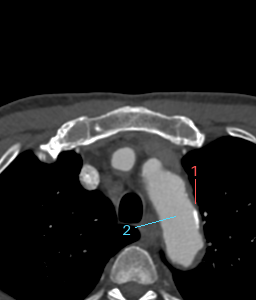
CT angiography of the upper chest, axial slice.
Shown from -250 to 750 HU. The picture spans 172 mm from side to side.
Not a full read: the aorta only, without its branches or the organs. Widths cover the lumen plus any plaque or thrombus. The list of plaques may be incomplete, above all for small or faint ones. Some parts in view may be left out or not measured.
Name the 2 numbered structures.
1. Wall calcification in the aortic arch.
2. Patent lumen of the aortic arch.
No aneurysm, dissection or stenosis here. Calcified plaque.